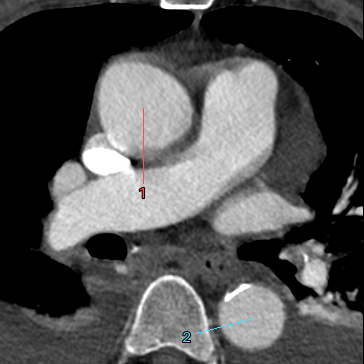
Transverse CT angiogram image through the chest.
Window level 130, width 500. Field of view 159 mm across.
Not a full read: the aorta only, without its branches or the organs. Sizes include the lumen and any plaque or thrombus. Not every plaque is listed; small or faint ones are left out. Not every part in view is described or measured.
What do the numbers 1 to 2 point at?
1. Lumen of the proximal ascending aorta.
2. Lumen of the descending aorta.
Mild dilatation of the proximal ascending aorta. Atherosclerosis, with calcified plaque.